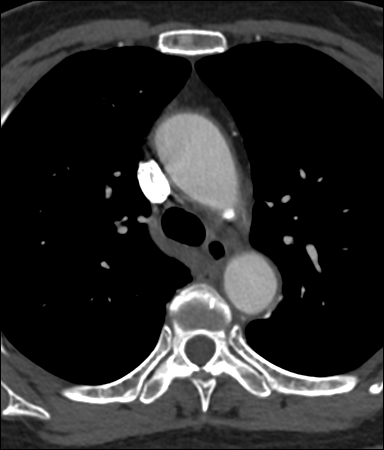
Axial CT angiography image of the chest.
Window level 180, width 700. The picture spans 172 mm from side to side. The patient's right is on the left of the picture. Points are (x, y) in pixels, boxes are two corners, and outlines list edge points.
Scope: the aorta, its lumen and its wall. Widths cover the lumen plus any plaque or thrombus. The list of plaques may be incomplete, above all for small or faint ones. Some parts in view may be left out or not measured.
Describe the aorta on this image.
[{"segment": "ascending aorta", "location": "(159, 116)-(234, 219)", "finding": "no aneurysm, dissection or stenosis", "size": "seen along its length, about 28 mm in width", "lumen": "about 290 HU", "calcified plaque": "(229, 215)"},
{"segment": "descending aorta", "location": "(224, 257)-(281, 315)", "finding": "single lumen, without aneurysm or stenosis", "size": "27 x 26 mm", "lumen": "outline (243, 257) (257, 257) (262, 260) (269, 267) (275, 281) (273, 295) (265, 306) (255, 311) (239, 308) (225, 287) (228, 266) (234, 260), about 280 HU", "non-calcified wall material": "outline (270, 265) (276, 268) (281, 278) (281, 293) (269, 309) (256, 314) (256, 311) (265, 308) (275, 295) (276, 281), along the left wall, about 80 HU", "calcified plaque": "(267, 315), along the left posterior wall"}]